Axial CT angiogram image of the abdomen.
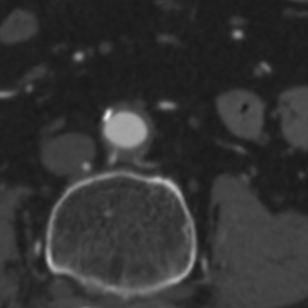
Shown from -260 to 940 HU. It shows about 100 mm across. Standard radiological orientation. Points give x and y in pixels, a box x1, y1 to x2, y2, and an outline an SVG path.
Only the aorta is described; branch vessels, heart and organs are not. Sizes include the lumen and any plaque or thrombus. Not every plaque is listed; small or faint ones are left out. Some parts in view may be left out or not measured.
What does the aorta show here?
Abdominal aorta x1=102 y1=103 x2=151 y2=157: single lumen, without aneurysm or stenosis, 18 x 16 mm. Patent lumen: outline M117 111H132L144 121L147 136L140 145L130 149L115 148L104 136L102 128L110 125V113Z. Non-calcified wall material: (x=127, y=153), on the posterior side; (x=133, y=107), on the left anterior side. Wall calcification: (x=107, y=115), along the right anterior wall.